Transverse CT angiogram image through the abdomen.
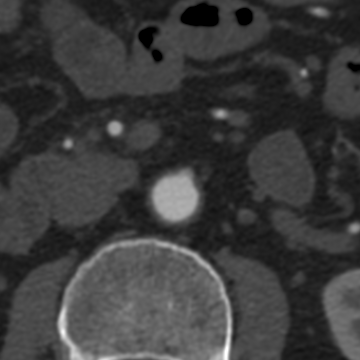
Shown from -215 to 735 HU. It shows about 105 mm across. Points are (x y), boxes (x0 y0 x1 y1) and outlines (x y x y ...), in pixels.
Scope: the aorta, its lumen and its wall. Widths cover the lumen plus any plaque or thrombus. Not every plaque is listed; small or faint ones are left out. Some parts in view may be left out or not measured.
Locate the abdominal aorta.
(152 172 199 222).
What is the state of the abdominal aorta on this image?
Not aneurysmal, dissected or narrowed.
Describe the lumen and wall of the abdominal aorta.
Patent lumen: about 410 HU.
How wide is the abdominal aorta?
Measuring 15 by 14 mm.